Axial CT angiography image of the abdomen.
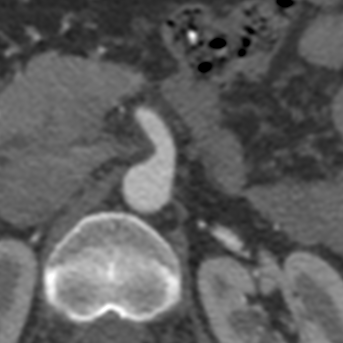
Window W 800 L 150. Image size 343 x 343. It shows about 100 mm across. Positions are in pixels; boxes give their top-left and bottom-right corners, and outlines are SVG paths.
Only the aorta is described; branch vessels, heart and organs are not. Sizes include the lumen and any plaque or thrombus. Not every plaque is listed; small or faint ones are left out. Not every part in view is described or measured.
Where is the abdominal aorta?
Outline M156 154H167L172 159L168 196L155 209H138L127 199L125 178L132 168L146 164Z.
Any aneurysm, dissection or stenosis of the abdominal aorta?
Normal.
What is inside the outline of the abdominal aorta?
Contrast-filled lumen: near 300 HU.
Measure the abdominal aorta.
About 13 mm wide, cut at a slant.